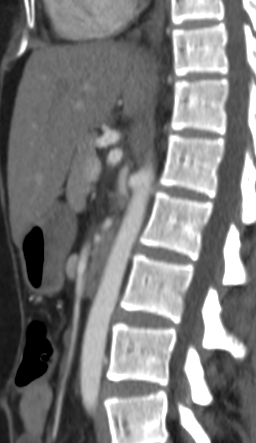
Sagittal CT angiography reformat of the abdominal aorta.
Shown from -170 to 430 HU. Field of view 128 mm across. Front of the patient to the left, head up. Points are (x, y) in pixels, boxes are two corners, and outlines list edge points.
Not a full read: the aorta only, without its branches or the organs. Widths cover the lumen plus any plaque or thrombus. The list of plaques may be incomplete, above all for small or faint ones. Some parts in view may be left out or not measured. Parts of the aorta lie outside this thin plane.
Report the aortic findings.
[{"segment": "abdominal aorta", "location": "outline (146, 166) (151, 166) (152, 170) (150, 188) (142, 221) (135, 241) (130, 247) (115, 304) (108, 318) (98, 388) (81, 389) (81, 359) (89, 316) (108, 258) (134, 196) (134, 188) (129, 183) (129, 179)", "finding": "normal", "size": "cut off-center by this plane"}]